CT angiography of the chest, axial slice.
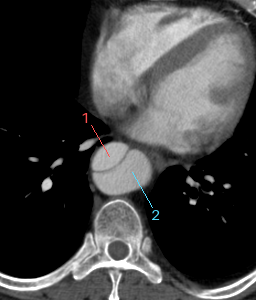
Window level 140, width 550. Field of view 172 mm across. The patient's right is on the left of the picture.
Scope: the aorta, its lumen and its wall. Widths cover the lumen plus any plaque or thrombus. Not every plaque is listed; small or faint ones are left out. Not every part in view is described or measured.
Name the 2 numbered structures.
1. True lumen of the descending thoracic aorta.
2. False lumen of the descending thoracic aorta.
Dissection of the descending thoracic aorta.